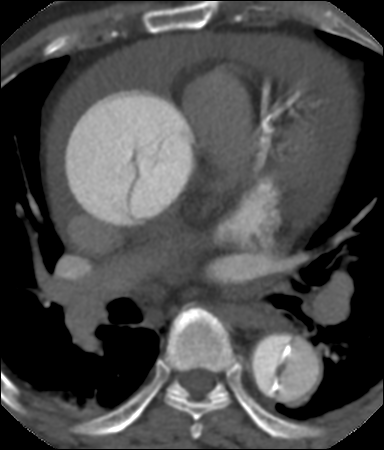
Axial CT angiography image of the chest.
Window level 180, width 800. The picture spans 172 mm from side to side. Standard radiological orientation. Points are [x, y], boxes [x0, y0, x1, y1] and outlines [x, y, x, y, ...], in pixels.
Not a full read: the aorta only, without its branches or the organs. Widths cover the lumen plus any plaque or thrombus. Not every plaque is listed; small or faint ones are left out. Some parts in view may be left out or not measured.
Aorta:
Ascending aorta [66, 92, 192, 224]: aneurysm with dissection, diameter about 58 mm. True lumen: outline [182, 120, 186, 121, 192, 135, 189, 145, 191, 171, 182, 189, 166, 207, 155, 215, 137, 218, 134, 211, 134, 195, 138, 170, 168, 138, 184, 133], along the left posterior wall, about 350 HU. False lumen: outline [120, 92, 137, 92, 168, 102, 179, 114, 182, 126, 182, 132, 168, 137, 134, 167, 135, 184, 129, 188, 134, 194, 126, 194, 132, 197, 134, 212, 129, 217, 137, 219, 132, 224, 114, 224, 90, 213, 75, 197, 66, 174, 66, 149, 75, 126, 93, 105], about 330 HU.
Descending aorta [252, 335, 318, 401]: dissection, diameter about 29 mm. True lumen: outline [271, 335, 289, 335, 291, 340, 290, 344, 281, 344, 283, 349, 278, 357, 279, 362, 269, 368, 278, 381, 273, 381, 270, 377, 269, 392, 264, 392, 255, 378, 252, 360, 258, 344], along the right anterior wall. False lumen: outline [305, 345, 311, 348, 317, 359, 318, 373, 315, 382, 297, 398, 282, 401, 277, 397, 282, 387, 280, 383, 295, 371, 287, 367, 290, 358, 288, 354, 302, 351], on the left posterior side, about 270 HU. Wall calcification: [275, 386], on the right posterior side; [287, 350], along the anterior wall.
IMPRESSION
Aneurysm with dissection of the ascending aorta. Dissection of the descending aorta. The ascending aorta is involved: Stanford type A. Calcified plaque.